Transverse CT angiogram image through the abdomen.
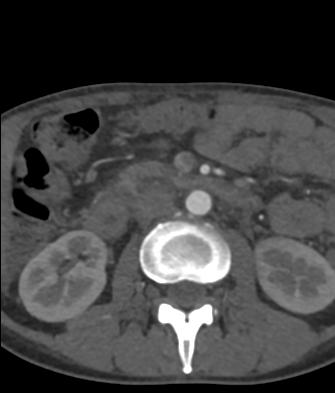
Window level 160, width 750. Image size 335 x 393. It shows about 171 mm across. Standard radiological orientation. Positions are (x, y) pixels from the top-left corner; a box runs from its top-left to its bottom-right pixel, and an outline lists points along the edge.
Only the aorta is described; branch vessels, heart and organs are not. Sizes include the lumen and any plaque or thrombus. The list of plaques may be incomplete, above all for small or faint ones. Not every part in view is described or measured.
FINDINGS
Abdominal aorta (186, 191)-(210, 214): normal, measuring 13 by 12 mm.
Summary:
Normal aorta here.